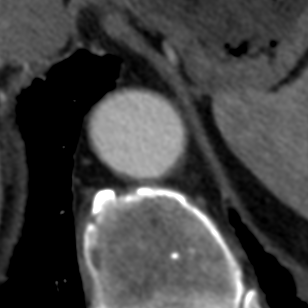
Transverse CT angiography image through the aorta.
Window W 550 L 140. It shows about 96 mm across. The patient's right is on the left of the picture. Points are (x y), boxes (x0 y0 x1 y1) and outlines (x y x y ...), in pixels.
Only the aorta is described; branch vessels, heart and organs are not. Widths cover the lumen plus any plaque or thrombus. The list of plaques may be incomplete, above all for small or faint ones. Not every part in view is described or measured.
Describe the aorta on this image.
Aorta (95 93 181 175): no aneurysm, dissection or stenosis, diameter about 27 mm.